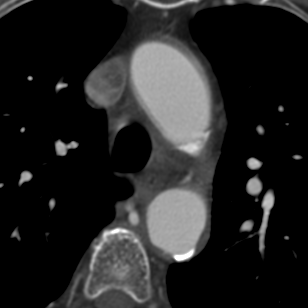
Transverse CT angiogram image through the chest.
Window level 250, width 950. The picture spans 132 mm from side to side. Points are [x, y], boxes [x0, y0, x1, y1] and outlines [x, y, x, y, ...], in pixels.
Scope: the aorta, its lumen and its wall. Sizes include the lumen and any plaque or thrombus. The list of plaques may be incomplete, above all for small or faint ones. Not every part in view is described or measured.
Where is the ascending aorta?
[130, 41, 211, 152].
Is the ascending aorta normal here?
No dissection or stenosis seen; the true width is hard to judge on this cut.
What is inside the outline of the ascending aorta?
Contrast-filled lumen: near 400 HU. Wall calcification: [194, 147].
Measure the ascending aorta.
Cut lengthwise, about 30 mm wide.
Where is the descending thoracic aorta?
[146, 188, 206, 260].
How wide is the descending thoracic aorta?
About 26 mm wide, cut at a slant.
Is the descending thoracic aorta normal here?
Single lumen, without aneurysm or stenosis.
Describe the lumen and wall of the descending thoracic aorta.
Contrast-filled lumen: about 390 HU. Wall calcification: [178, 257], on the posterior side.